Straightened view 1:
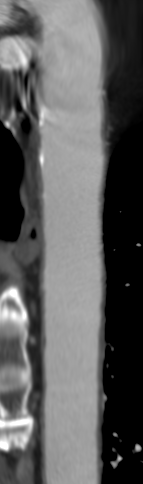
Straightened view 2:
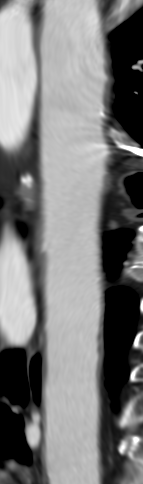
Straightened (curved planar) CT angiogram reformats of the aorta in two planes at right angles.
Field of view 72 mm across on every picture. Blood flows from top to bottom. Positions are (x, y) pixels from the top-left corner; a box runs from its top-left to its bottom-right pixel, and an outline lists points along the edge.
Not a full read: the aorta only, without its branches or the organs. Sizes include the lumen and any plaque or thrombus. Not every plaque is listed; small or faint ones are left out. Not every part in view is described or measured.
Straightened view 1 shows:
Aorta from the ascending part to the descending thoracic part (28, 0)-(103, 483): not aneurysmal, dissected or narrowed, up to about 31 mm wide on this picture. Non-calcified wall material: (43, 465). Calcified plaque: (41, 159); (42, 114).
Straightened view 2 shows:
Aorta from the ascending part to the descending thoracic part (40, 0)-(108, 483): no aneurysm, dissection or stenosis, up to about 32 mm wide on this picture. Non-calcified wall material: (44, 363); (45, 476).
Summary:
No aneurysm, dissection or stenosis here. Calcified plaque and non-calcified plaque or thrombus.